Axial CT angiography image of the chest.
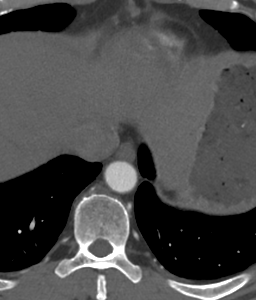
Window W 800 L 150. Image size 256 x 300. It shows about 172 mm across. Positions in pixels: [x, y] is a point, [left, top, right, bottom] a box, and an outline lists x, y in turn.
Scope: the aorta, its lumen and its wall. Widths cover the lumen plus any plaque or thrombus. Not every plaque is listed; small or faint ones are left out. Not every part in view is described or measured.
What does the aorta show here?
Descending thoracic aorta: [105, 162, 136, 191]
- finding: single lumen, without aneurysm or stenosis
- size: measuring 22 by 20 mm
- contrast-filled lumen: about 340 HU